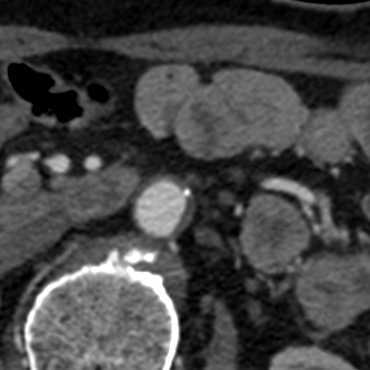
CT angiography of the abdomen, axial slice.
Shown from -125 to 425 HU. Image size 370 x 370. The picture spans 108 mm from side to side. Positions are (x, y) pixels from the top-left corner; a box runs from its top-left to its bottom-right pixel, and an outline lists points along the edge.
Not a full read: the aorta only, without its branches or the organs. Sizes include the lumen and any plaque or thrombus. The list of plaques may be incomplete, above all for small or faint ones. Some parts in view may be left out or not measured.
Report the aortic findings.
Abdominal aorta outline (159, 183) (171, 183) (187, 193) (187, 219) (168, 233) (147, 230) (138, 216) (142, 195): not aneurysmal, dissected or narrowed, measuring 16 by 14 mm. Non-calcified wall material: (183, 216), on the left side. Wall calcification: (186, 192), along the left anterior wall.